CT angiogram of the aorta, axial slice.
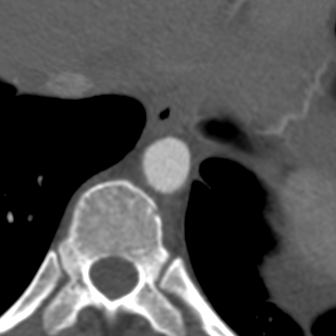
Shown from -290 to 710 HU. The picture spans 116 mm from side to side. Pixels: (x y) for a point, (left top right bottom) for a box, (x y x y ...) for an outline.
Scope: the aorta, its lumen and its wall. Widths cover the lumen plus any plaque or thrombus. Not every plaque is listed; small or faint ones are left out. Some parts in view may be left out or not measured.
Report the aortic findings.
[{"segment": "aorta", "location": "outline (161 139 179 139 189 151 187 176 171 192 157 190 143 172 145 151)", "finding": "normal", "size": "19 x 16 mm", "lumen": "near 430 HU"}]